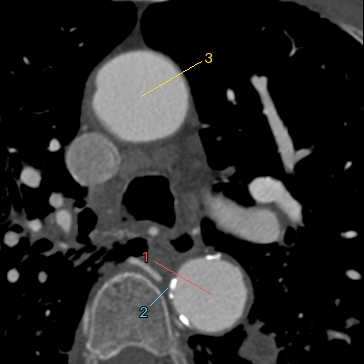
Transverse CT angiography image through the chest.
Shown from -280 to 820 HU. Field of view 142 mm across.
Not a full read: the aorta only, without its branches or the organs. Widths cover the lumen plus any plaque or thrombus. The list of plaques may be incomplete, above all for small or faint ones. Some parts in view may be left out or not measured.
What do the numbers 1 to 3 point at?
1. Contrast-filled lumen of the descending thoracic aorta.
2. Calcified plaque in the descending thoracic aorta.
3. Contrast-filled lumen of the ascending aorta.
Borderline calibre of the ascending aorta. Mild dilatation of the descending thoracic aorta. Aortic wall calcification.